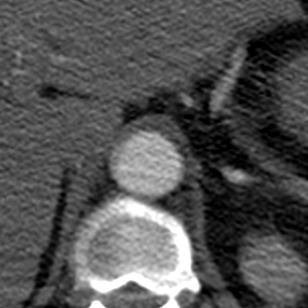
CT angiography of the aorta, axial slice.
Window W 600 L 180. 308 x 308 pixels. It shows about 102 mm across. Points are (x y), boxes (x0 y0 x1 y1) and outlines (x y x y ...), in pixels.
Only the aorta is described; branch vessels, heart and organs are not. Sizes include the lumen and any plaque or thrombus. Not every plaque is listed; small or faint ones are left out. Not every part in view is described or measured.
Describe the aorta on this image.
[{"segment": "aorta", "location": "(114 133 180 195)", "finding": "single lumen, without aneurysm or stenosis", "size": "diameter about 22 mm", "patent lumen": "about 270 HU"}]